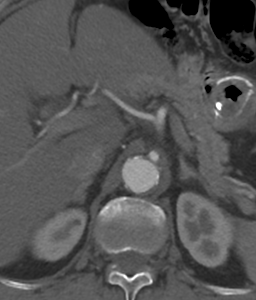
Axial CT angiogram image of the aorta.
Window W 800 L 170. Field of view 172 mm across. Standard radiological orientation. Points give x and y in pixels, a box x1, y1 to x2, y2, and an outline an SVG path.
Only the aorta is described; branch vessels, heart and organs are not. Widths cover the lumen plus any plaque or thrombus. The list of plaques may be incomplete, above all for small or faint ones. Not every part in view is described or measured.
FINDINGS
Aorta outline M134 156L153 157L155 159V165L160 172L158 181L144 192H134L124 185L122 168L125 162Z: no aneurysm, dissection or stenosis, diameter about 25 mm. Lumen: near 270 HU.
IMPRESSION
No aneurysm, dissection or stenosis here.